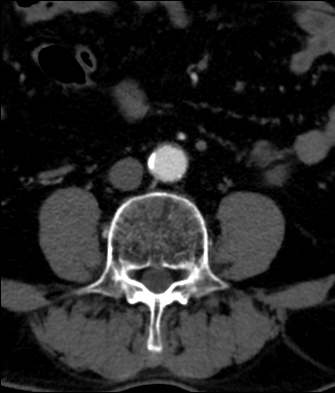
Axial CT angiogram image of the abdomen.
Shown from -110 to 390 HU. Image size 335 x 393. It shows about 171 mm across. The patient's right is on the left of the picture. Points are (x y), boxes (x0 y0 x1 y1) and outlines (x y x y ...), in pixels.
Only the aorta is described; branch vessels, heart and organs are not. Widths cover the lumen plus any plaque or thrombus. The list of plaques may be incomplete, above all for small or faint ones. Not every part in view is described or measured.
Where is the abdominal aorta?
Outline (164 143 175 143 186 154 184 172 168 181 160 180 148 167 151 154).
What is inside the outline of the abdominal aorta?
Patent lumen: outline (164 145 176 148 185 157 184 172 168 181 163 177 158 178 155 173 156 155 154 152). Calcified plaque: (151 162), on the right side.
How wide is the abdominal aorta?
About 20 mm across.
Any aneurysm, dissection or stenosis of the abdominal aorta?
Single lumen, without aneurysm or stenosis.